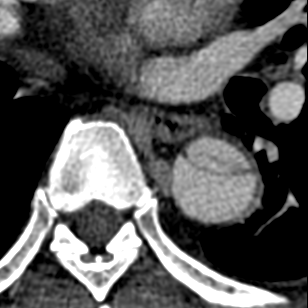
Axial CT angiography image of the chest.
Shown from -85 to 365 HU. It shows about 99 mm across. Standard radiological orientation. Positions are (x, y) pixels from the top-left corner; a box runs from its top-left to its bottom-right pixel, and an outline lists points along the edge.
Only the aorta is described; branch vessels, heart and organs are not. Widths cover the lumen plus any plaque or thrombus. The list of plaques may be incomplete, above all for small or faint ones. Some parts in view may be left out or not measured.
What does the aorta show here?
Descending thoracic aorta (173, 139)-(255, 221): dissection, measuring 28 by 26 mm. True lumen: outline (198, 139) (224, 141) (245, 158) (247, 166) (215, 165) (216, 157) (211, 163) (189, 159) (188, 147), on the anterior side. False lumen: (211, 195), about 200 HU.